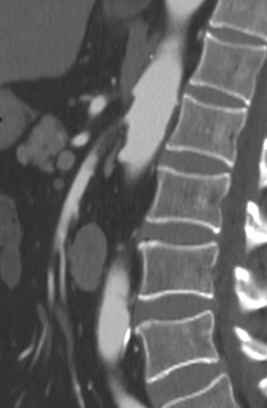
Sagittal CT angiogram reformat of the abdominal aorta.
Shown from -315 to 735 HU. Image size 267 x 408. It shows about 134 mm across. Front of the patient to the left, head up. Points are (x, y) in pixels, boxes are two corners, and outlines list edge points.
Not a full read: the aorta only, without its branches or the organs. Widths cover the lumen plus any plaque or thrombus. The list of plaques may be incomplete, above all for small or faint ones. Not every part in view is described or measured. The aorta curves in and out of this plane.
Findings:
Aorta from the diaphragm to the abdominal part outline (170, 38) (178, 38) (177, 52) (181, 74) (177, 88) (177, 102) (166, 123) (161, 144) (158, 144) (154, 151) (155, 154) (143, 167) (130, 169) (129, 164) (123, 162) (120, 151) (127, 142) (127, 116) (134, 104) (135, 86) (148, 66) (158, 56) (163, 43): single lumen, without aneurysm or stenosis, greatest width here about 21 mm.
Abdominal aorta (95, 258)-(134, 360): no aneurysm, dissection or stenosis, up to about 17 mm wide on this picture. Lumen: outline (114, 269) (123, 271) (126, 276) (125, 300) (129, 321) (128, 327) (122, 333) (117, 354) (113, 360) (109, 360) (104, 357) (99, 347) (98, 330) (104, 291) (108, 276). Non-calcified plaque or thrombus: (99, 305); (121, 264); (130, 307). Calcified plaque: (127, 336).
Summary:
No aneurysm, dissection or stenosis here. Atherosclerosis, with calcified and non-calcified wall material.